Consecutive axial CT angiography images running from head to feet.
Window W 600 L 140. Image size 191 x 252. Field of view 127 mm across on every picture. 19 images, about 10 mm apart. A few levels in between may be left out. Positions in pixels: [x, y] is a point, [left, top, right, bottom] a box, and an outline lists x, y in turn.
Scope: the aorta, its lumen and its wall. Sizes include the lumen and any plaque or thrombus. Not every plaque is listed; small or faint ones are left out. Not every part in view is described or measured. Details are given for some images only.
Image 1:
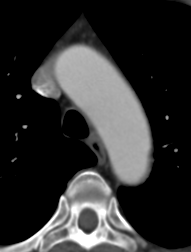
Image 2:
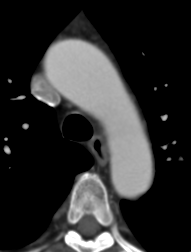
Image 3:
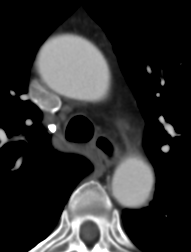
Image 1. Aortic arch outline [74, 47, 86, 48, 103, 59, 129, 90, 138, 105, 140, 113, 145, 121, 149, 148, 146, 154, 145, 170, 135, 181, 127, 181, 115, 171, 108, 149, 97, 126, 87, 111, 69, 95, 59, 82, 56, 73, 57, 61, 64, 52]: not aneurysmal, dissected or narrowed, seen along its length, about 33 mm in width.
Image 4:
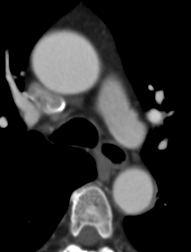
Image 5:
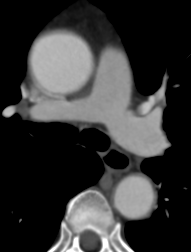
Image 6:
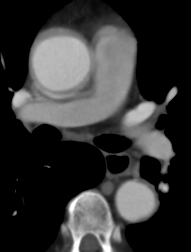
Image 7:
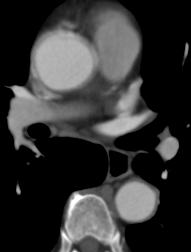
Image 6. Proximal ascending aorta [32, 37, 89, 90]: borderline calibre; not dissected or narrowed, about 37 mm across. Descending aorta [117, 181, 153, 219]: not aneurysmal, dissected or narrowed, diameter about 25 mm.
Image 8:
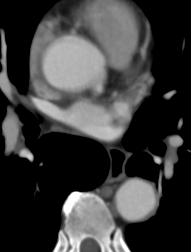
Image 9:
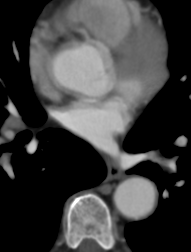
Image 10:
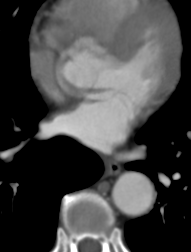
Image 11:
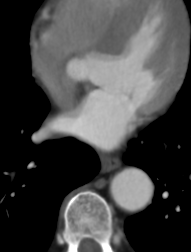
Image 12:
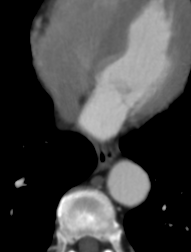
Image 11. Descending aorta [112, 169, 151, 208]: not aneurysmal, dissected or narrowed, about 26 mm across.
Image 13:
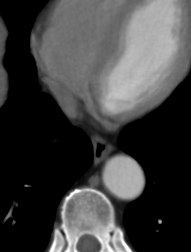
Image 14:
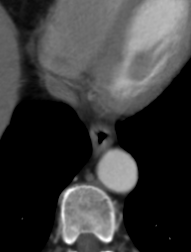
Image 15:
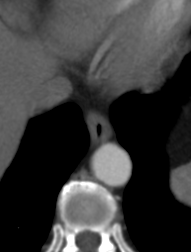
Image 13. Descending aorta [104, 158, 142, 197]: not aneurysmal, dissected or narrowed, diameter about 26 mm.
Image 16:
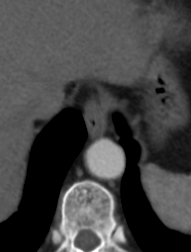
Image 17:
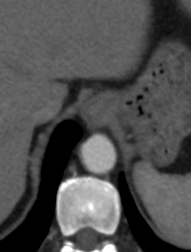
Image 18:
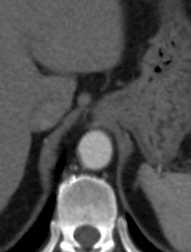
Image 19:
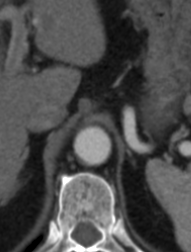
Image 16. Aorta [88, 141, 122, 176]: single lumen, without aneurysm or stenosis, about 24 mm across.
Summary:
Mild dilatation of the ascending aorta and aortic arch, seen from images 2 to 4. No dissection or stenosis on these images. Atherosclerosis, with non-calcified plaque or thrombus.